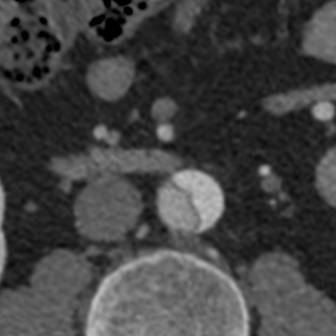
CT angiogram of the abdomen, axial slice.
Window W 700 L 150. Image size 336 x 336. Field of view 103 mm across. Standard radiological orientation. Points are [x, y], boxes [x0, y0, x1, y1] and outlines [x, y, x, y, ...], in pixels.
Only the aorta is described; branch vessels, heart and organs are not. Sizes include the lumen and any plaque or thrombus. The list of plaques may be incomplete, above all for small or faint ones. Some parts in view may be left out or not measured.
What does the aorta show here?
Abdominal aorta: [159, 170, 221, 228]
- finding: dissection
- size: diameter about 19 mm
- true lumen: [175, 211], along the right posterior wall
- false lumen: [206, 197], on the left anterior side, near 280 HU